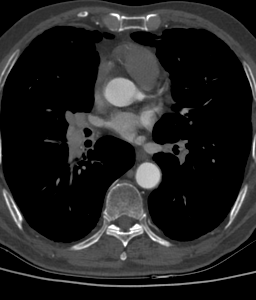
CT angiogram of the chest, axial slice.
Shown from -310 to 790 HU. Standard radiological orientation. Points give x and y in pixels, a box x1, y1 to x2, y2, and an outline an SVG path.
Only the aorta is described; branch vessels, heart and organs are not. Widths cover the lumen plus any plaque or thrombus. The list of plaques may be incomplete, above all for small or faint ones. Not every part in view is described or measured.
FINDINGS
Descending thoracic aorta x1=137 y1=163 x2=159 y2=187: no aneurysm, dissection or stenosis. Contrast-filled lumen: near 520 HU.
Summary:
No aneurysm, dissection or stenosis here.